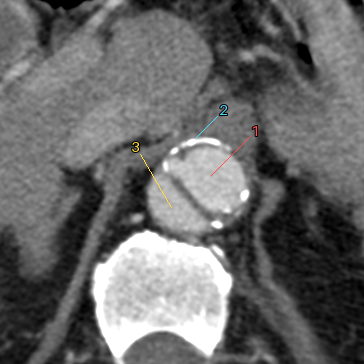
Axial CT angiography image of the aorta.
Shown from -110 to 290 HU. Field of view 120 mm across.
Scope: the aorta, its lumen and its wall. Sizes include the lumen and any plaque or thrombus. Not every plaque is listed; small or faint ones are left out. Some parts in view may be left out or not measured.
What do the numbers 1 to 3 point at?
1. False lumen of the aorta.
2. Calcified plaque in the aorta.
3. True lumen of the aorta.
Dissection of the aorta. Calcified plaque.